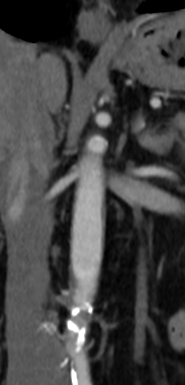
Coronal CT angiogram reformat of the abdominal aorta.
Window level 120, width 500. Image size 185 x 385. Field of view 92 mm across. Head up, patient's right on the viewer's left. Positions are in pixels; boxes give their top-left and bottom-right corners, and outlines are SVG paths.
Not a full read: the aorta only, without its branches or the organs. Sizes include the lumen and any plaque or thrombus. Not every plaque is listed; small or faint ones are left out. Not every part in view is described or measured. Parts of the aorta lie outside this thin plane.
Aorta:
Abdominal aorta x1=62 y1=152 x2=106 y2=351: no aneurysm, dissection or stenosis, greatest width here about 18 mm. Contrast-filled lumen: (x=87, y=236). Non-calcified wall material: outline M70 258L73 261V271L78 279V285L74 299L77 305L69 309L67 297L71 294L69 289L71 285L69 284L70 270L66 262Z; outline M81 310H85L91 316L89 325L78 324L75 321L74 317Z; outline M102 190L106 194L105 231H102L100 221Z. Wall calcification: (x=71, y=325); (x=75, y=311); (x=90, y=310).
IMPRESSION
No aneurysm, dissection or stenosis here. Atherosclerosis, with calcified plaque and non-calcified plaque or thrombus.